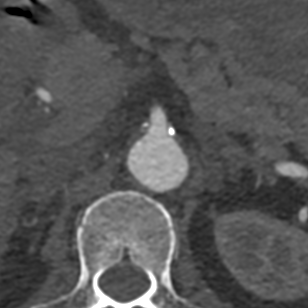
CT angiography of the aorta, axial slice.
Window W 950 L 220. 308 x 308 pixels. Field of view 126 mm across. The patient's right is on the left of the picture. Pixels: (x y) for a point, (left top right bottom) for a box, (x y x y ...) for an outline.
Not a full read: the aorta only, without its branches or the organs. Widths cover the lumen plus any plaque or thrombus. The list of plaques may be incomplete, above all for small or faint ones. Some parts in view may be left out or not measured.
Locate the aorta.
(128 129 186 190).
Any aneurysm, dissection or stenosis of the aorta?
Single lumen, without aneurysm or stenosis.
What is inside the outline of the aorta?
Lumen: near 370 HU. Calcified plaque: (171 131), along the anterior wall.
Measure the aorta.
25 x 23 mm.